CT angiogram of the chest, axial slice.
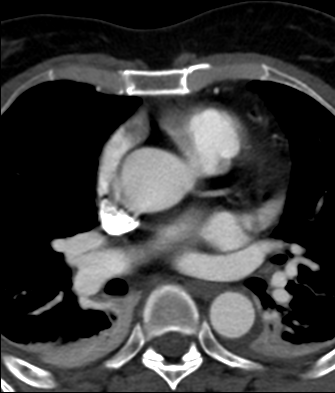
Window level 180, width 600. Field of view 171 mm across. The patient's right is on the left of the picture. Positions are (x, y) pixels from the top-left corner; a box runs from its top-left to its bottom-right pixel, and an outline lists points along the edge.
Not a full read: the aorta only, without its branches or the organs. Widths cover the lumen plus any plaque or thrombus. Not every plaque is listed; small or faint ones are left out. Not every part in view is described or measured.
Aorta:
Ascending aorta outline (143, 149) (168, 153) (182, 162) (186, 166) (185, 188) (180, 197) (167, 206) (160, 209) (134, 211) (115, 195) (115, 182) (122, 176) (127, 160): no aneurysm, dissection or stenosis, about 31 mm wide, cut at a slant. Contrast-filled lumen: about 300 HU.
Descending thoracic aorta outline (225, 293) (236, 293) (244, 297) (252, 308) (251, 325) (236, 336) (226, 336) (218, 332) (210, 320) (212, 304): unremarkable, measuring 22 by 22 mm. Contrast-filled lumen: near 290 HU.
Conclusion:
No aneurysm, dissection or stenosis here.